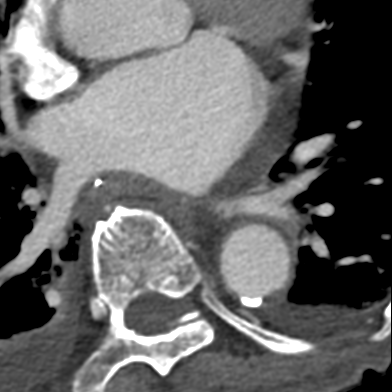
Transverse CT angiography image through the chest.
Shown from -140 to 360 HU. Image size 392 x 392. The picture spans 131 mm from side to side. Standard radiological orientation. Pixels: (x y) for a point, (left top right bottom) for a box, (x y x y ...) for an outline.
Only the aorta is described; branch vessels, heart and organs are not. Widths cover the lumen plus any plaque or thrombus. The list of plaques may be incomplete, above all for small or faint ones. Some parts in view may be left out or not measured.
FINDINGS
Descending aorta outline (244 227 264 227 272 231 283 244 287 256 285 280 267 293 261 306 246 306 220 268 222 245): not aneurysmal, dissected or narrowed, measuring 26 by 22 mm. Calcified plaque: (255 302), along the posterior wall.
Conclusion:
No aneurysm, dissection or stenosis here. Atherosclerosis, with calcified plaque.